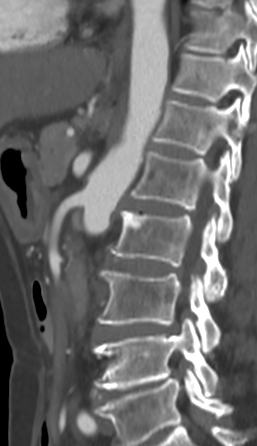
Sagittal CT angiogram reformat of the abdominal aorta.
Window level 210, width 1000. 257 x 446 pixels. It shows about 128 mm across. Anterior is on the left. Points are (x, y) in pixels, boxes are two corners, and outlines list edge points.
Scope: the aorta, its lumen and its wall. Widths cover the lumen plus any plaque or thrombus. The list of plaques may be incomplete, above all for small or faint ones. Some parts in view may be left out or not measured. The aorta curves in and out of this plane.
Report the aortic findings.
Aorta from the descending thoracic part to the abdominal part outline (134, 0) (163, 0) (160, 17) (164, 24) (168, 47) (166, 80) (159, 112) (142, 146) (137, 168) (111, 209) (107, 225) (103, 230) (91, 231) (86, 227) (85, 209) (80, 202) (91, 175) (110, 152) (121, 143) (129, 117): not aneurysmal, dissected or narrowed, greatest width here about 18 mm.